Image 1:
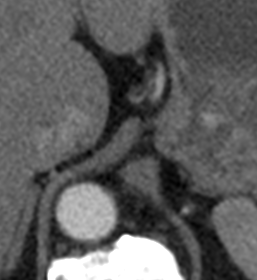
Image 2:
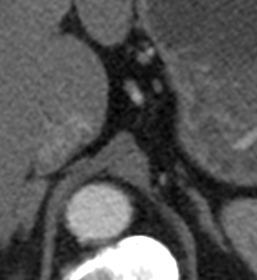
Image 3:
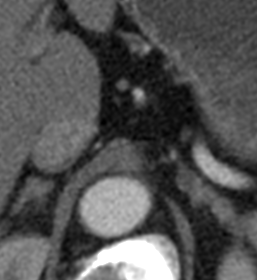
Consecutive axial CT angiogram images running from head to feet.
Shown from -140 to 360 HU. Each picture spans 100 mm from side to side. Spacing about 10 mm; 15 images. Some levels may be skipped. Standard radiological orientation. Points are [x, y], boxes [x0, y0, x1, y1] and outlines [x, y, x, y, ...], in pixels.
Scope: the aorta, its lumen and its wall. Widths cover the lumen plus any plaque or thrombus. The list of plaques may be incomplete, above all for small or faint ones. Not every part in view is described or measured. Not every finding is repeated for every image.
Image 1. Aorta [57, 185, 113, 237]: not aneurysmal, dissected or narrowed, 22 x 21 mm.
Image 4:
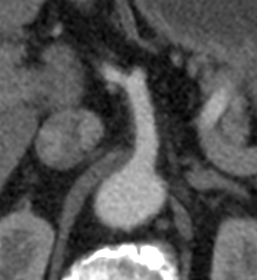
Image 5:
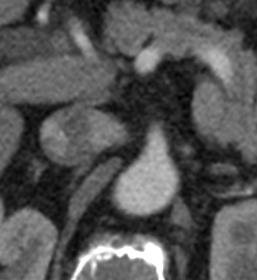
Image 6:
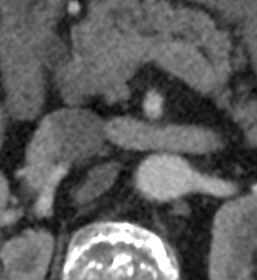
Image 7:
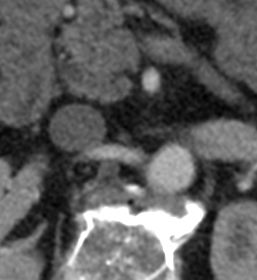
Image 5. Abdominal aorta [119, 155, 175, 211]: no aneurysm, dissection or stenosis, about 19 mm wide, cut at a slant.
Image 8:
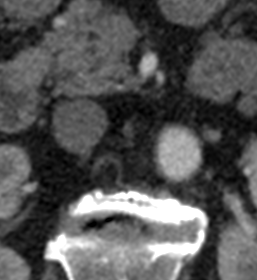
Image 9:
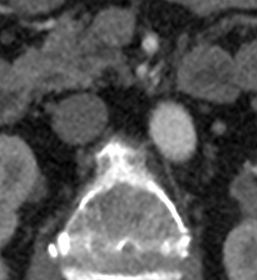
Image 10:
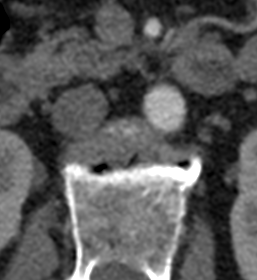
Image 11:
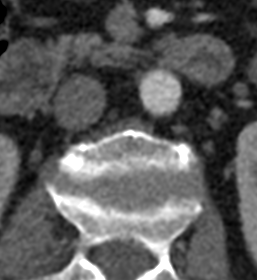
Image 8. Abdominal aorta [160, 131, 199, 177]: single lumen, without aneurysm or stenosis, short axis about 15 mm (oblique cut).
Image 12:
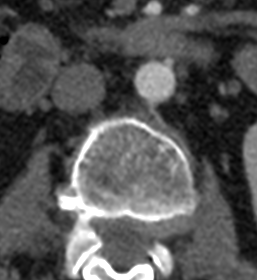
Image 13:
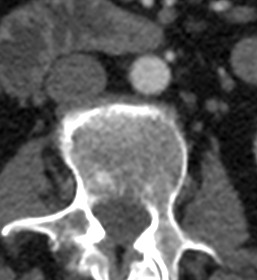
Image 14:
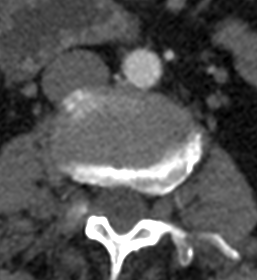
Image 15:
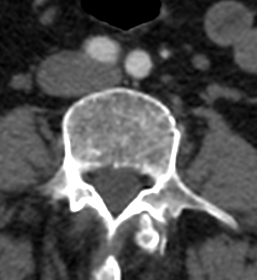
Image 12. Abdominal aorta [136, 64, 173, 99]: single lumen, without aneurysm or stenosis, 15 x 14 mm.
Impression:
No aneurysm, dissection or stenosis on these images.